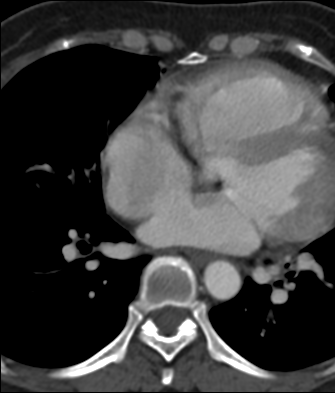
CT angiography of the chest, axial slice.
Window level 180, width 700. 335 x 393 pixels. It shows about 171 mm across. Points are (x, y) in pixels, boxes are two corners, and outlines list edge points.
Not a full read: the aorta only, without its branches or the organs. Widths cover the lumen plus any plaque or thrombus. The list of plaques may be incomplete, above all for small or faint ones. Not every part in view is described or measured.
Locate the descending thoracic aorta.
(207, 263)-(237, 296).
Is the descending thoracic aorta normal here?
Unremarkable.
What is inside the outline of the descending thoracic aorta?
Contrast-filled lumen: near 300 HU.
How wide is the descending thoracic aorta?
Measuring 18 by 16 mm.